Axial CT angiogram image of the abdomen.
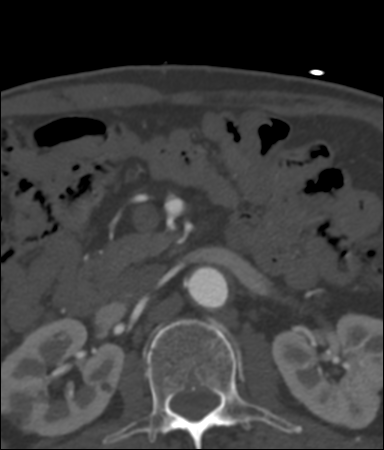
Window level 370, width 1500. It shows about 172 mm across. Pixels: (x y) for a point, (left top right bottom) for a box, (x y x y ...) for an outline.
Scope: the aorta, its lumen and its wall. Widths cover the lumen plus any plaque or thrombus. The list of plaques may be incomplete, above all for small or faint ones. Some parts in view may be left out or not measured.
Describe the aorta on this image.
Abdominal aorta outline (205 266 223 269 233 284 230 300 215 311 198 308 188 293 180 287 180 278 185 273): not aneurysmal, dissected or narrowed, 24 x 20 mm. Lumen: outline (201 267 212 267 222 274 227 285 227 297 222 305 209 308 198 303 189 293 186 285 191 280 192 273).